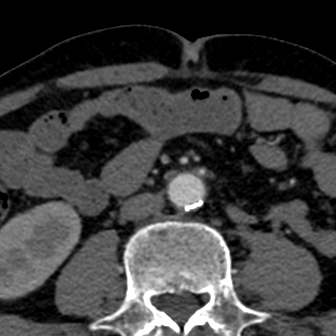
Axial CT angiography image of the abdomen.
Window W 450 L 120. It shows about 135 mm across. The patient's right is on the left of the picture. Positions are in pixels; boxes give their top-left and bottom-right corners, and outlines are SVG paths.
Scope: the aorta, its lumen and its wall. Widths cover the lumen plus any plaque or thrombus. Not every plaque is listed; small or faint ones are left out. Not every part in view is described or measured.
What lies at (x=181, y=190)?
Patent lumen of the abdominal aorta.
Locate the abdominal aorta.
Outline M183 173H190L203 185L202 202L195 209H185L169 198V184Z.
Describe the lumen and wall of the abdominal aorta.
Patent lumen: about 210 HU. Calcified plaque: (x=187, y=208), on the left posterior side.
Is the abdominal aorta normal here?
Not aneurysmal, dissected or narrowed.
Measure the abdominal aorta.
15 x 14 mm.